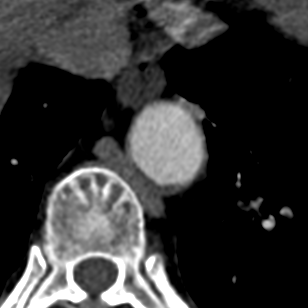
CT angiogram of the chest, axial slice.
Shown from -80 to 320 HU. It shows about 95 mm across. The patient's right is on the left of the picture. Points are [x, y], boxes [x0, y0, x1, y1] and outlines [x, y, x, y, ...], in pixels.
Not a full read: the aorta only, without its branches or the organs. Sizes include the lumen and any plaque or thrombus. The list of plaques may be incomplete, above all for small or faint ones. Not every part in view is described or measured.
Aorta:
Descending thoracic aorta outline [161, 103, 178, 103, 190, 115, 201, 137, 198, 174, 176, 192, 147, 189, 134, 178, 128, 165, 128, 145, 136, 120, 147, 108]: no aneurysm, dissection or stenosis, 28 x 23 mm. Lumen: near 190 HU. Non-calcified wall material: outline [131, 159, 157, 184, 178, 184, 179, 189, 176, 192, 147, 189, 130, 172], along the right posterior wall.
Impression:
No aneurysm, dissection or stenosis here. Atherosclerosis, with non-calcified plaque or thrombus.